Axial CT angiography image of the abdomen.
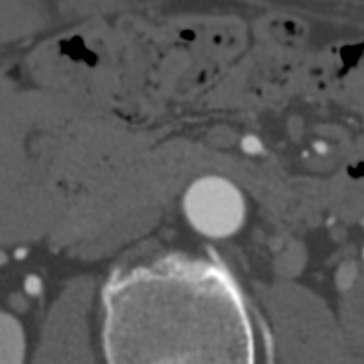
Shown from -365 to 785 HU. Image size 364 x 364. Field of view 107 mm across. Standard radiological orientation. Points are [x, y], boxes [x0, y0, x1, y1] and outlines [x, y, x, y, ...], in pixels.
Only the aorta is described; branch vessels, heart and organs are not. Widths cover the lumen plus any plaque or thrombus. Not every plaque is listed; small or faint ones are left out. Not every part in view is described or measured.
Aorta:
Abdominal aorta [183, 177, 244, 236]: no aneurysm, dissection or stenosis, about 18 mm across. Lumen: near 450 HU.
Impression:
No aneurysm, dissection or stenosis here.